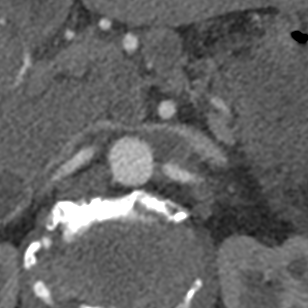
CT angiography of the abdomen, axial slice.
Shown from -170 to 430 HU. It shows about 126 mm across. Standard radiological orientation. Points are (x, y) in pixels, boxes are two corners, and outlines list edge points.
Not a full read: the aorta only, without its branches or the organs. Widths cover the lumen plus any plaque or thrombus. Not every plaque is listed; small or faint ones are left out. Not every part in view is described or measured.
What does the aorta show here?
Abdominal aorta: (112, 139)-(150, 182)
- finding: no aneurysm, dissection or stenosis
- size: measuring 19 by 16 mm